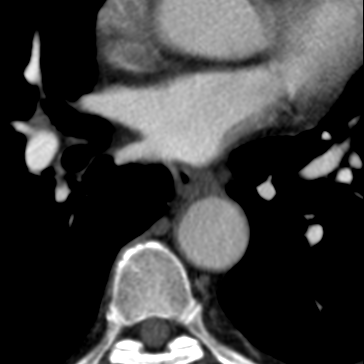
Transverse CT angiogram image through the chest.
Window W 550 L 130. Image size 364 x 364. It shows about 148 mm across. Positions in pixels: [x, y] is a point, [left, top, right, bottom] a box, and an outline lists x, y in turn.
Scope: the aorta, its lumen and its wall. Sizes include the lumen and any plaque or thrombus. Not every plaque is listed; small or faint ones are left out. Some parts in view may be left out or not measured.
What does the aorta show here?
Proximal ascending aorta: [158, 0, 269, 56]
- finding: no aneurysm, dissection or stenosis
- size: partly outside the picture
Descending aorta: [179, 198, 246, 267]
- finding: not aneurysmal, dissected or narrowed
- size: about 28 mm across